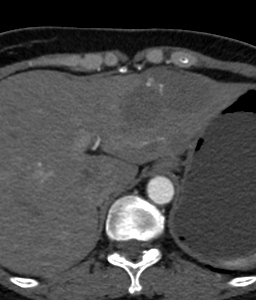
Transverse CT angiogram image through the aorta.
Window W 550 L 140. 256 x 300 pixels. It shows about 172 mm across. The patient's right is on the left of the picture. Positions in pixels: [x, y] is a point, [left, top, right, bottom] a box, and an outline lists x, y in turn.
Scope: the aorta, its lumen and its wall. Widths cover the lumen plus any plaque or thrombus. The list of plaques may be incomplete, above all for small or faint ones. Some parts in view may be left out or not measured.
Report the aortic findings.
Aorta [148, 177, 173, 203]: unremarkable, 19 x 17 mm.